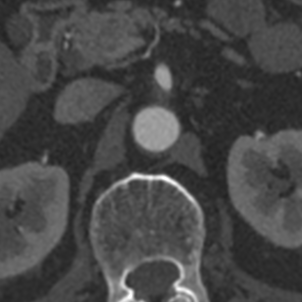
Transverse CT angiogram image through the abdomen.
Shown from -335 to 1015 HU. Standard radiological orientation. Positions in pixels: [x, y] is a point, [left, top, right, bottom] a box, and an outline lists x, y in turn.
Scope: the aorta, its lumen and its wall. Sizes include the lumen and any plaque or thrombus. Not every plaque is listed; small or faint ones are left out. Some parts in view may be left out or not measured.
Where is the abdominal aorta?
[137, 109, 177, 149].
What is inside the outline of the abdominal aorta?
Patent lumen: near 480 HU.
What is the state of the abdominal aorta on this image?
Not aneurysmal, dissected or narrowed.